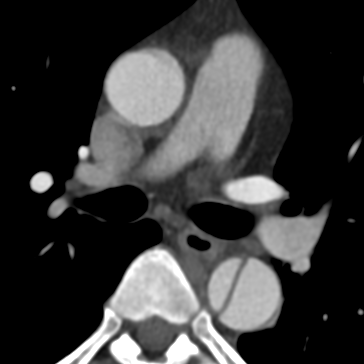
Transverse CT angiography image through the chest.
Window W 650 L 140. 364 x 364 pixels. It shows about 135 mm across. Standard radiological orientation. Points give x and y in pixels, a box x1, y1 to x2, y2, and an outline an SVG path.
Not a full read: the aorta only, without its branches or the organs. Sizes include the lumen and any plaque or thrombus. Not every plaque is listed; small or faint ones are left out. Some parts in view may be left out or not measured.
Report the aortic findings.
Ascending aorta x1=106 y1=52 x2=183 y2=125: not aneurysmal, dissected or narrowed, about 28 mm across.
Descending thoracic aorta x1=209 y1=260 x2=278 y2=329: dissected, with a true and a false lumen, about 26 mm across. True lumen: (x=220, y=283), along the right anterior wall, about 280 HU. False lumen: (x=255, y=297), on the left posterior side, near 290 HU.
The ascending aorta is spared here and on the rest of the scan: Stanford type B.